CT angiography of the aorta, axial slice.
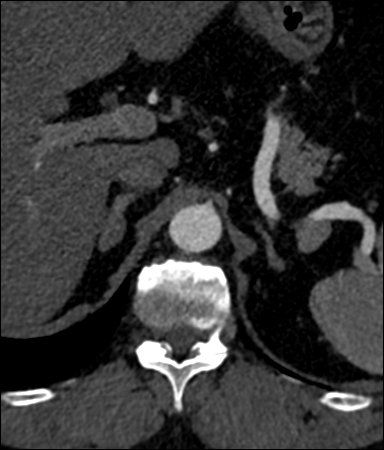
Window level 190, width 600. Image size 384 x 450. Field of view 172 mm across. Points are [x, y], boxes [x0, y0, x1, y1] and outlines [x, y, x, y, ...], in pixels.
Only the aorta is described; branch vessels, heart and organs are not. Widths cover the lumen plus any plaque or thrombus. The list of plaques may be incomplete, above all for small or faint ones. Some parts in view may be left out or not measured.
Findings:
Aorta outline [196, 206, 209, 206, 213, 210, 219, 220, 219, 233, 209, 246, 192, 251, 183, 248, 174, 240, 171, 222, 182, 210]: normal, diameter about 21 mm.
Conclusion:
Normal aorta here.